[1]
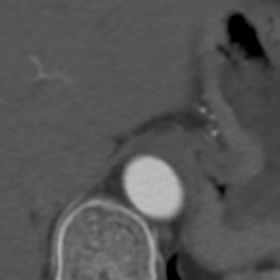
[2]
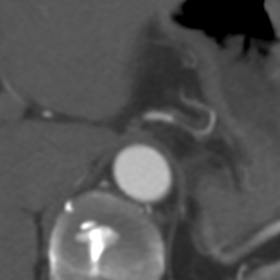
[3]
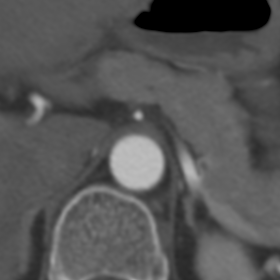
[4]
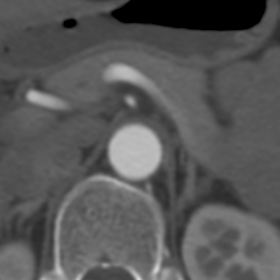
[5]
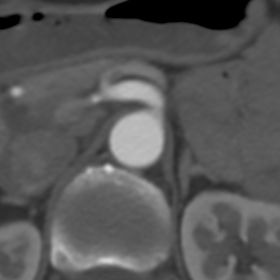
Axial CT angiography series of the aorta from top to bottom.
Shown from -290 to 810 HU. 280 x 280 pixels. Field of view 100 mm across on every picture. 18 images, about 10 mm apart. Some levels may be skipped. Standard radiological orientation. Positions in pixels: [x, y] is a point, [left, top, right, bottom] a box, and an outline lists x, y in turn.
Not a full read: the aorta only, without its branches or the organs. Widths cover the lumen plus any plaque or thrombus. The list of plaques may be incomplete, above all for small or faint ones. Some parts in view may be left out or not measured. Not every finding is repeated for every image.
Image 4. Aorta [109, 123, 161, 178]: unremarkable, about 20 mm across.
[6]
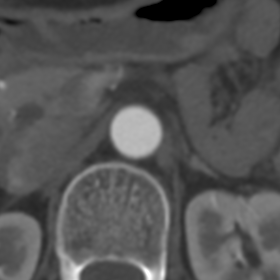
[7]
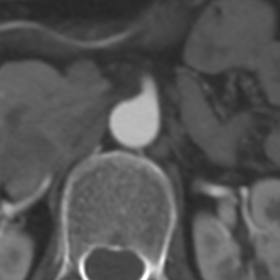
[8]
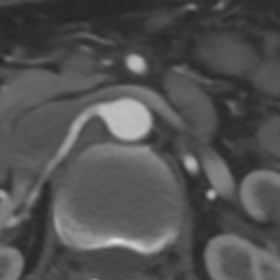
Image 7. Abdominal aorta [109, 91, 159, 147]: normal, measuring 21 by 17 mm.
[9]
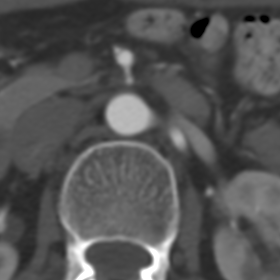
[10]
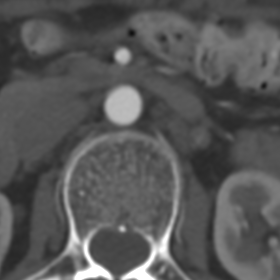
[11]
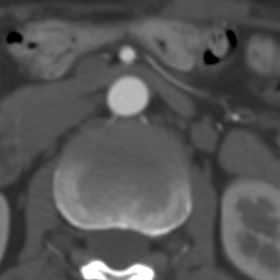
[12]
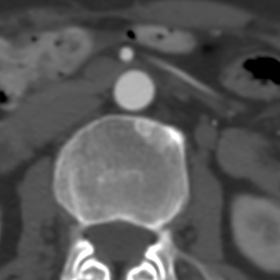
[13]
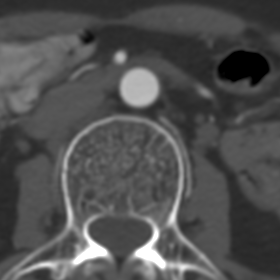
Image 11. Abdominal aorta [107, 76, 147, 115]: normal, about 15 mm across.
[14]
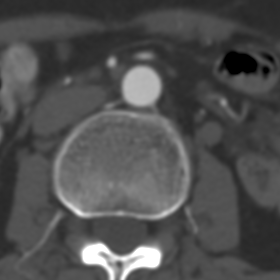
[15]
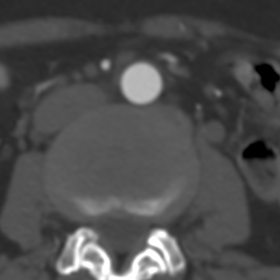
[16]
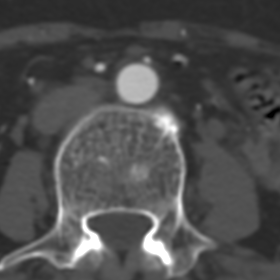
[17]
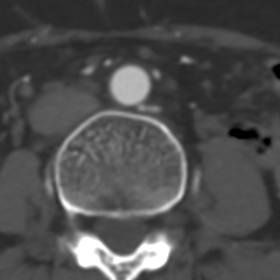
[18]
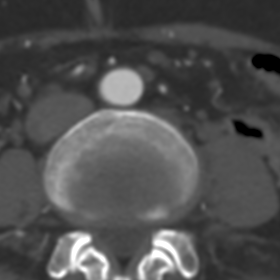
Image 18. Abdominal aorta [100, 69, 142, 105]: normal, 16 x 13 mm.
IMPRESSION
Normal aorta on these images.